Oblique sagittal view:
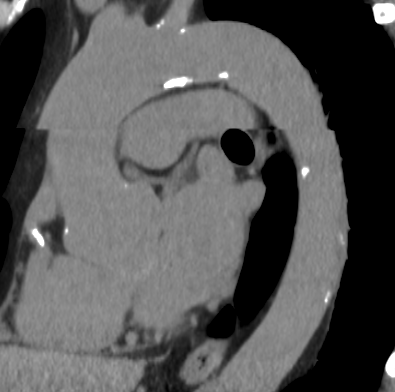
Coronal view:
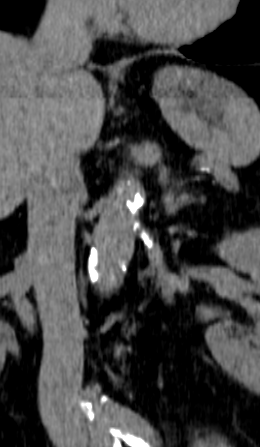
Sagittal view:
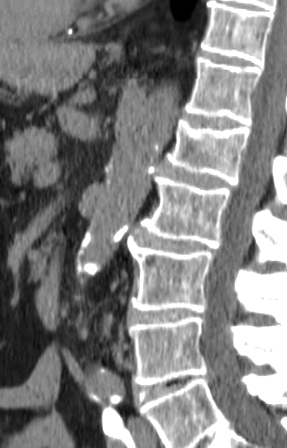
Oblique sagittal, coronal and sagittal CT reformats along the aorta.
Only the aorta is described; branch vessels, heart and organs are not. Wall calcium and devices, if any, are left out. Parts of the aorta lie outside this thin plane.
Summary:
This is an unenhanced scan. Attenuation in the aorta is near 50 HU. No significant aortic disease.